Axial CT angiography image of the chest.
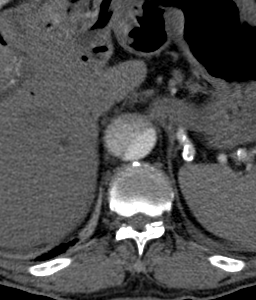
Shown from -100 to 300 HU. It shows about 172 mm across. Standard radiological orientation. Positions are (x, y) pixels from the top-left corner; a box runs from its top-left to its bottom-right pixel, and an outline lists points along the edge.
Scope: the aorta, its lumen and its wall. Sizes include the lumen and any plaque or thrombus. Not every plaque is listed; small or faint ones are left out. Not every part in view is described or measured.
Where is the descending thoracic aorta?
Outline (123, 114) (135, 114) (142, 117) (154, 131) (153, 144) (142, 157) (135, 160) (123, 160) (116, 157) (109, 150) (106, 143) (106, 131) (109, 124) (116, 117).
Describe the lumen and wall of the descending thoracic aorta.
True lumen: outline (147, 129) (152, 129) (154, 131) (153, 144) (149, 150) (136, 159) (125, 159) (125, 153) (128, 146) (140, 134) (144, 131) (146, 132), along the left posterior wall, near 180 HU. False lumen: outline (123, 114) (138, 115) (148, 123) (142, 133) (132, 140) (126, 146) (126, 149) (122, 150) (125, 152) (118, 158) (107, 146) (106, 131) (109, 124) (116, 117), on the right anterior side, about 120 HU.
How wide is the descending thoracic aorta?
About 32 mm across.
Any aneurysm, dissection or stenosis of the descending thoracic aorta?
Dissection, with two lumens.